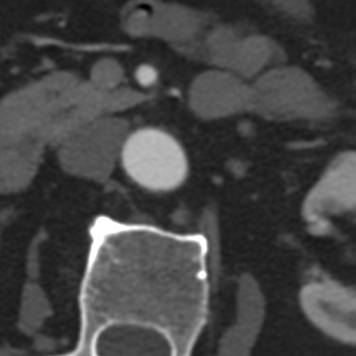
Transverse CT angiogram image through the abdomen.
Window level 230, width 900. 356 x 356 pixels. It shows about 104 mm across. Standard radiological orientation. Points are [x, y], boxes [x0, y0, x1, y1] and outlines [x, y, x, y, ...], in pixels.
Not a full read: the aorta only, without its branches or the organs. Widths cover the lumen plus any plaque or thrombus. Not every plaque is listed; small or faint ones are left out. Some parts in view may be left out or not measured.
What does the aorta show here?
Abdominal aorta: [122, 127, 187, 191]
- finding: no aneurysm, dissection or stenosis
- size: 21 x 17 mm